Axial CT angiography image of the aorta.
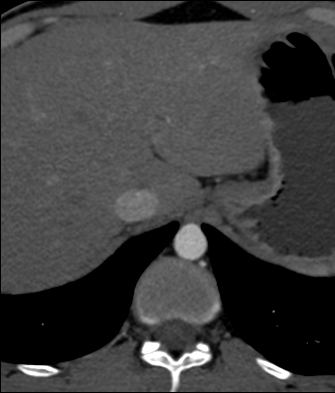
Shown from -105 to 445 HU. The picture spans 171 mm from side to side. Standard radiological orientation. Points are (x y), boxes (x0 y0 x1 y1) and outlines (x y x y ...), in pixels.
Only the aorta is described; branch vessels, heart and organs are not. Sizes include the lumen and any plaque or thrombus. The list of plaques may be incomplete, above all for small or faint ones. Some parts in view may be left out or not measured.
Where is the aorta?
Outline (187 224 194 224 205 239 205 248 199 256 194 258 183 257 176 249 177 234).
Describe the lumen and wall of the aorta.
Contrast-filled lumen: about 260 HU.
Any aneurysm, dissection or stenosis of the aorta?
Unremarkable.
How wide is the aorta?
18 x 15 mm.